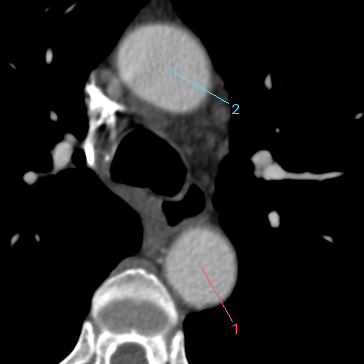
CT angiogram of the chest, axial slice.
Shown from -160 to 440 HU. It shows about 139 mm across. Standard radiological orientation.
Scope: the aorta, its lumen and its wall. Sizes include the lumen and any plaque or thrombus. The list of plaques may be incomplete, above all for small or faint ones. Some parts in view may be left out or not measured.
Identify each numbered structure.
1. Patent lumen of the descending thoracic aorta.
2. Patent lumen of the ascending aorta.
No aneurysm, dissection or stenosis here.